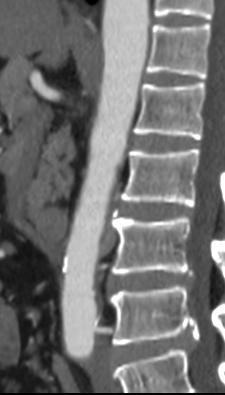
Sagittal CT angiography reformat of the abdominal aorta.
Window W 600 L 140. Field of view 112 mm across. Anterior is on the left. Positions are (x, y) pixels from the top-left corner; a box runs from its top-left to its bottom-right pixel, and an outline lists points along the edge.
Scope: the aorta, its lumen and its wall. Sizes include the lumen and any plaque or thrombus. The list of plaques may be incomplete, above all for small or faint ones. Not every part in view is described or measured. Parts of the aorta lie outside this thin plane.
Aorta:
Aorta from the descending thoracic part to the abdominal part outline (106, 0) (147, 0) (147, 48) (125, 148) (114, 173) (98, 240) (92, 282) (98, 312) (93, 345) (87, 356) (73, 356) (67, 351) (64, 340) (63, 260) (75, 213) (81, 203) (89, 168) (91, 136) (101, 100): no aneurysm, dissection or stenosis, greatest width here about 22 mm. Calcified plaque: (64, 269).
Conclusion:
No aneurysm, dissection or stenosis here. Atherosclerosis, with calcified plaque.